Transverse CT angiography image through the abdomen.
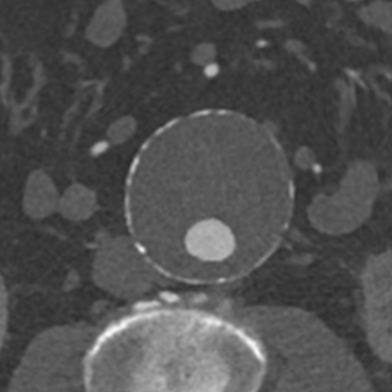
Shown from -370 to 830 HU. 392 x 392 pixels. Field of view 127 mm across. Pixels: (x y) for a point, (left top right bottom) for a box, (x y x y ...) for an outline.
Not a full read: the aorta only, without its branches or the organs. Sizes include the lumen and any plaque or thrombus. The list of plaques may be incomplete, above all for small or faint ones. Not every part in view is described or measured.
FINDINGS
Abdominal aorta (124 111 292 282): aneurysm, about 55 mm across. Contrast-filled lumen: outline (211 219 227 227 234 242 232 251 222 259 202 259 192 255 186 247 188 231 196 223), on the posterior side, about 420 HU. Non-calcified wall material: (211 170), about 40 HU.
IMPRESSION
Aneurysm of the abdominal aorta. Non-calcified plaque or thrombus.